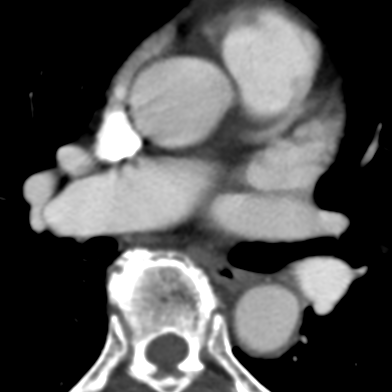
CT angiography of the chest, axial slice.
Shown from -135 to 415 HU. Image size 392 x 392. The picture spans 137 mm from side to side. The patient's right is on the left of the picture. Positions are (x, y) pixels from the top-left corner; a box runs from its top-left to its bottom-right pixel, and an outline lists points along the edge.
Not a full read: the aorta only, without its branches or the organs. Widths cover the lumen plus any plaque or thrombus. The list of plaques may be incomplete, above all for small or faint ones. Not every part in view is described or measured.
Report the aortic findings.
Ascending aorta (130, 59)-(222, 144): not aneurysmal, dissected or narrowed, about 31 mm across. Patent lumen: about 240 HU.
Descending aorta (232, 286)-(297, 358): no aneurysm, dissection or stenosis, 26 x 22 mm. Non-calcified wall material: (270, 353), along the posterior wall.